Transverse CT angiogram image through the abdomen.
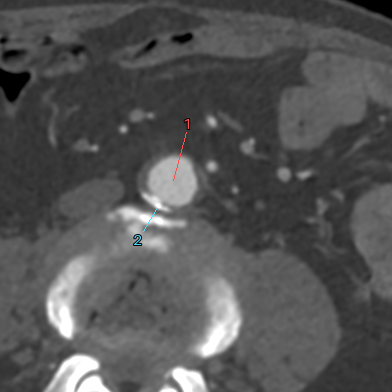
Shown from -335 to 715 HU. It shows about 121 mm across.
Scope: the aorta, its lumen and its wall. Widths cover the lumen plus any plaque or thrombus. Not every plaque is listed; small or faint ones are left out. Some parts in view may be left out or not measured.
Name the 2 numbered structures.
1. Lumen of the abdominal aorta.
2. Wall calcification in the abdominal aorta.
No aneurysm, dissection or stenosis here. Atherosclerosis, with calcified and non-calcified wall material.